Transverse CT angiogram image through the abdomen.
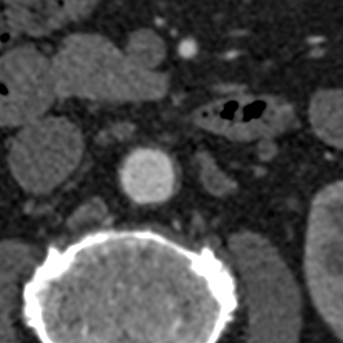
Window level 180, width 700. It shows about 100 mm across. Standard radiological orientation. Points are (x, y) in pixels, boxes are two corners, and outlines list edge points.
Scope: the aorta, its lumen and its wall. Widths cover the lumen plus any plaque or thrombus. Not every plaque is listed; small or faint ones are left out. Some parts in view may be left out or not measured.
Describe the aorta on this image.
Abdominal aorta: (120, 146)-(179, 201)
- finding: single lumen, without aneurysm or stenosis
- size: measuring 18 by 16 mm
- patent lumen: outline (139, 149) (160, 151) (170, 161) (170, 193) (160, 201) (135, 201) (125, 191) (121, 171) (128, 160) (139, 156)